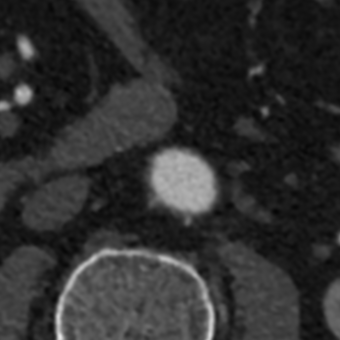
Axial CT angiography image of the abdomen.
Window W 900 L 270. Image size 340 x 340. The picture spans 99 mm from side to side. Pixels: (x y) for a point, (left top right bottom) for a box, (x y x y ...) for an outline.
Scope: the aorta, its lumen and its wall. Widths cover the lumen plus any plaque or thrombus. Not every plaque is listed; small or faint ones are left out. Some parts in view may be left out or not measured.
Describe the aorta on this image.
Abdominal aorta (151 150 212 211): not aneurysmal, dissected or narrowed, short axis about 16 mm (oblique cut). Contrast-filled lumen: about 410 HU.